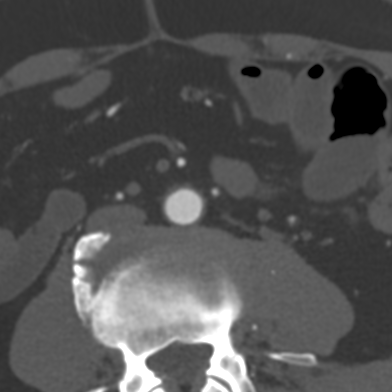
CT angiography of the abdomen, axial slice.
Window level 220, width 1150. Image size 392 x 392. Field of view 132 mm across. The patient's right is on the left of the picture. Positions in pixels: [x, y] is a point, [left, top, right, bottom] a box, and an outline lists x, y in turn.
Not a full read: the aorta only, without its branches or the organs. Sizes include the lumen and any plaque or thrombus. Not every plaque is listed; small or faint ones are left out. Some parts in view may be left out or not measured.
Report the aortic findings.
[{"segment": "abdominal aorta", "location": "[166, 189, 201, 224]", "finding": "no aneurysm, dissection or stenosis", "size": "about 12 mm across", "patent lumen": "about 480 HU"}]